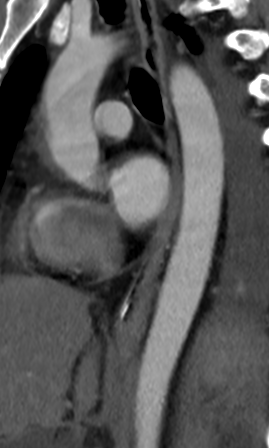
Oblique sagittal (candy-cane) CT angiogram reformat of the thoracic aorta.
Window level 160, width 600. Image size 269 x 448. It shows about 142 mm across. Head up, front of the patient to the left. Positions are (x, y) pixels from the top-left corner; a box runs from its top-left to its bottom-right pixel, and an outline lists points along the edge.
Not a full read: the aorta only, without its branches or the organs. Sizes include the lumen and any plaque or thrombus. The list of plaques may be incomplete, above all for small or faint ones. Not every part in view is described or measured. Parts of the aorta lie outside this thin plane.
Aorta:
Aorta from the ascending part to the arch (45, 19)-(115, 153): unremarkable, greatest width here about 25 mm.
Descending thoracic aorta outline (180, 67) (193, 71) (201, 81) (217, 117) (222, 143) (221, 192) (207, 271) (200, 297) (167, 379) (154, 447) (137, 447) (136, 410) (141, 367) (177, 244) (183, 210) (184, 149) (171, 89) (171, 78): unremarkable, up to about 21 mm wide on this picture.
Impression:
Normal aorta here.